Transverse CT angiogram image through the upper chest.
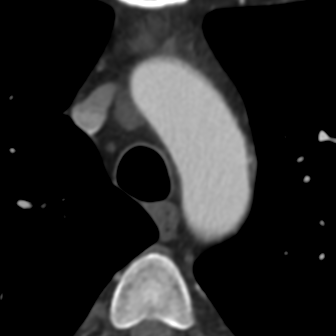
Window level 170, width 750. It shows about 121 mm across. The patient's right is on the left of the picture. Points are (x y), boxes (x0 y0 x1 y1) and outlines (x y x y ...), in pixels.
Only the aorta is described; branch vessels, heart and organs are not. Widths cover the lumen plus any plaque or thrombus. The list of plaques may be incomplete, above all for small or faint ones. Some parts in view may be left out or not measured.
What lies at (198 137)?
Contrast-filled lumen of the aortic arch.
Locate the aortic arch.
Outline (153 60 179 62 202 77 220 97 244 144 255 155 253 180 244 211 237 222 222 233 204 233 190 222 184 209 182 177 173 155 132 96 134 71 141 64).
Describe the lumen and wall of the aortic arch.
Contrast-filled lumen: about 320 HU. Non-calcified wall material: (251 165).
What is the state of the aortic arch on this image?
No aneurysm, dissection or stenosis.
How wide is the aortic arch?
Seen along its length, about 26 mm in width.